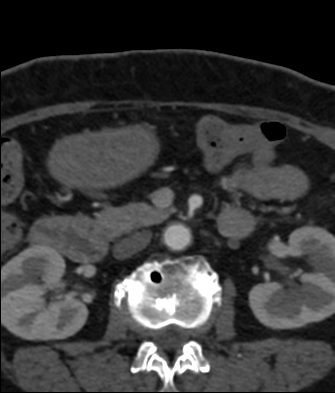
CT angiogram of the abdomen, axial slice.
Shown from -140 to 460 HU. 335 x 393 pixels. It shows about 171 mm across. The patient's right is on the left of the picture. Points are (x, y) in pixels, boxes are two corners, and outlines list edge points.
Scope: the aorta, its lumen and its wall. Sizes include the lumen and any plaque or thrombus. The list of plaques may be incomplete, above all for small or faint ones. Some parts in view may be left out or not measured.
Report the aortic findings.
Abdominal aorta (165, 227)-(188, 248): single lumen, without aneurysm or stenosis, about 12 mm across.